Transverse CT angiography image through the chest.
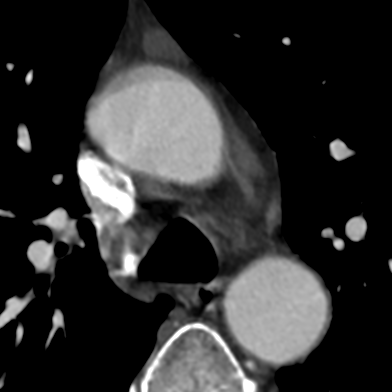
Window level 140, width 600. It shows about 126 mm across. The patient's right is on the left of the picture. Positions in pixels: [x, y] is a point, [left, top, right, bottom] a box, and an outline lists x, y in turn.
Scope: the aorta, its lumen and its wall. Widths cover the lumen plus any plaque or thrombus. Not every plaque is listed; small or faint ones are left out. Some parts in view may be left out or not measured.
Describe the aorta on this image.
Ascending aorta [89, 69, 221, 182]: no aneurysm, dissection or stenosis, short axis about 33 mm (oblique cut).
Descending aorta [226, 260, 325, 360]: mildly dilated, measuring 32 by 32 mm.